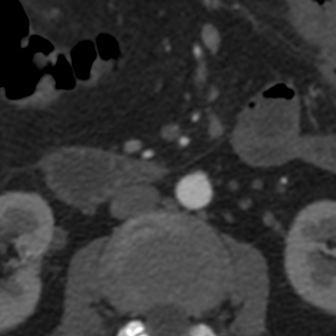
CT angiography of the abdomen, axial slice.
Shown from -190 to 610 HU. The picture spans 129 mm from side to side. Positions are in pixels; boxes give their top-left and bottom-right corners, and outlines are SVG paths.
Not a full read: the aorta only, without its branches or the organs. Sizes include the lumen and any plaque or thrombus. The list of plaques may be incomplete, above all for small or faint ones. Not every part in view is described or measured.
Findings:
Abdominal aorta outline M189 177H201L209 188L207 200L199 206H189L178 197L180 184Z: no aneurysm, dissection or stenosis, diameter about 12 mm. Contrast-filled lumen: about 320 HU.
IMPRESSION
No aneurysm, dissection or stenosis here.